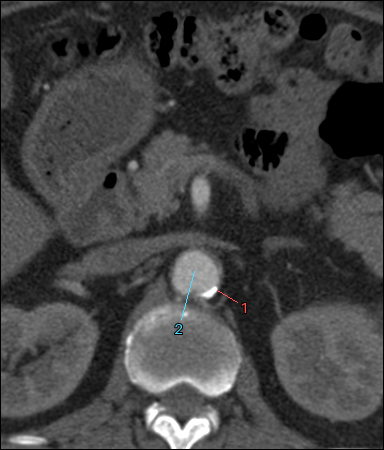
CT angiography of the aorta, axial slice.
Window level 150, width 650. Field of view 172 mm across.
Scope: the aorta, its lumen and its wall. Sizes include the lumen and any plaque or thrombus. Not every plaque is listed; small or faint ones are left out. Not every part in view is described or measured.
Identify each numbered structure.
1. Wall calcification in the aorta.
2. Patent lumen of the aorta.
No aneurysm, dissection or stenosis here. Atherosclerosis, with calcified plaque.